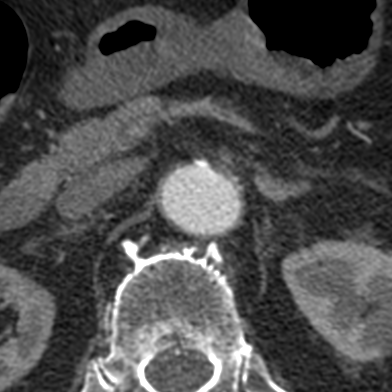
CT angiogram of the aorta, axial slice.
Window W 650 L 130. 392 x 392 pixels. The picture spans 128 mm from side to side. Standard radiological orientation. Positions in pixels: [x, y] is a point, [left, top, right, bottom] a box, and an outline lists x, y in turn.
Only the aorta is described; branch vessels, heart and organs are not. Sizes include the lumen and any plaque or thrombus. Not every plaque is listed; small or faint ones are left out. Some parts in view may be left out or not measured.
FINDINGS
Aorta outline [196, 155, 223, 161, 244, 189, 237, 222, 223, 236, 204, 242, 177, 236, 162, 221, 156, 202, 162, 176, 177, 161]: not aneurysmal, dissected or narrowed, 28 x 28 mm. Contrast-filled lumen: [200, 200]. Non-calcified wall material: outline [161, 211, 186, 231, 198, 237, 206, 235, 207, 240, 198, 242, 177, 236, 162, 221], on the right posterior side; outline [208, 157, 223, 161, 234, 176, 227, 179, 216, 172, 207, 161], on the left anterior side. Wall calcification: [202, 164], on the anterior side.
Summary:
No aneurysm, dissection or stenosis here. Atherosclerosis, with calcified and non-calcified wall material.